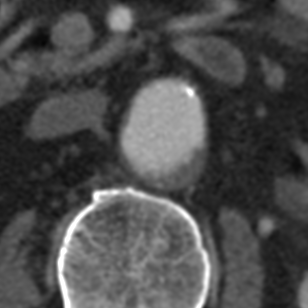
CT angiography of the abdomen, axial slice.
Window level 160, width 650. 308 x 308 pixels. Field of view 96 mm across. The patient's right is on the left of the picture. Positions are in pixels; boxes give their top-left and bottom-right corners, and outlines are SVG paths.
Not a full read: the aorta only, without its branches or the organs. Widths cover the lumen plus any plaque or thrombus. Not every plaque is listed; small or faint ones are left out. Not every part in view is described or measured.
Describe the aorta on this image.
Abdominal aorta outline M176 77H189L200 88L205 153L202 163L187 180L171 187H159L143 180L121 158V134L139 93L154 82Z: mildly dilated, short axis about 26 mm (oblique cut). Lumen: outline M163 80H179V87L189 97L196 95L200 99L204 135L202 143L192 149L189 161L155 176L134 168L121 145V134L139 93Z. Non-calcified plaque or thrombus: outline M202 144L205 146L202 163L181 184L159 187L141 177L146 172L156 177L182 162L187 164L193 150Z, on the posterior side, near 60 HU. Wall calcification: (x=189, y=91), on the left anterior side.